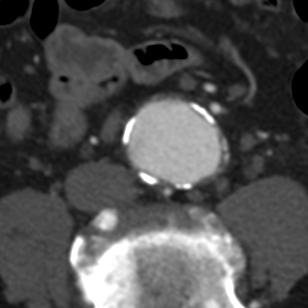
Transverse CT angiogram image through the abdomen.
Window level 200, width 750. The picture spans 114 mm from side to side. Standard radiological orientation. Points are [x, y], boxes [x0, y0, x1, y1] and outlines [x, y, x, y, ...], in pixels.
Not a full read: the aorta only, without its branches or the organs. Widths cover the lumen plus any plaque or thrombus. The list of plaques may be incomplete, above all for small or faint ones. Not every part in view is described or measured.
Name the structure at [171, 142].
Lumen of the abdominal aorta.
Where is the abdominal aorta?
[124, 100, 226, 194].
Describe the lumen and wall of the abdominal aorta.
Lumen: about 340 HU. Non-calcified plaque or thrombus: [161, 186], on the posterior side. Calcified plaque: [128, 128], along the right wall; [148, 179], on the right posterior side; [187, 186], along the posterior wall; [202, 111], on the left anterior side.
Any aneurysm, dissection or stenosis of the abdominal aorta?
Aneurysm.
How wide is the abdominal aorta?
Measuring 38 by 35 mm.